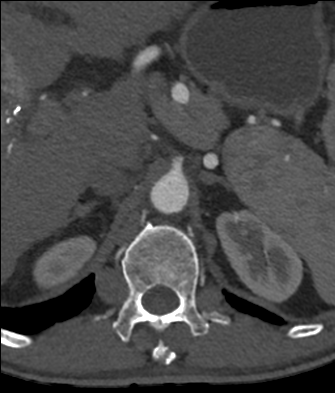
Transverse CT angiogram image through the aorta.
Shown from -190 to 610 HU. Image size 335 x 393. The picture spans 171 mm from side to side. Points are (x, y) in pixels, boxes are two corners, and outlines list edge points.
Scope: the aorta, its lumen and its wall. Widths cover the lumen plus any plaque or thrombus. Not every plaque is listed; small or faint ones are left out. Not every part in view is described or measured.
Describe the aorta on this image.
[{"segment": "aorta", "location": "(151, 173)-(188, 213)", "finding": "not aneurysmal, dissected or narrowed", "size": "measuring 22 by 19 mm", "contrast-filled lumen": "about 320 HU"}]